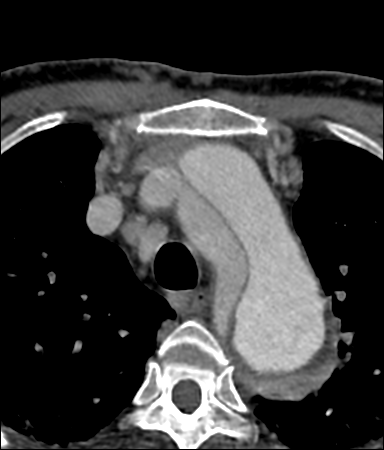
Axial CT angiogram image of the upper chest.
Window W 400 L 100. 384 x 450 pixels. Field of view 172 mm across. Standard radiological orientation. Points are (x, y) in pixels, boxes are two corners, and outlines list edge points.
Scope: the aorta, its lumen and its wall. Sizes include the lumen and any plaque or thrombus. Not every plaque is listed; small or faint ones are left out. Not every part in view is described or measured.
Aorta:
Aortic arch outline (206, 144) (228, 144) (254, 161) (330, 307) (329, 350) (309, 374) (258, 381) (230, 362) (227, 343) (215, 325) (215, 266) (191, 245) (172, 207) (150, 206) (141, 197) (154, 161): aneurysm with dissection, cut lengthwise, about 47 mm wide. True lumen: (203, 228). False lumen: outline (206, 144) (228, 144) (254, 161) (279, 205) (300, 256) (317, 282) (317, 294) (324, 300) (321, 346) (307, 363) (293, 371) (258, 373) (233, 349) (234, 315) (246, 294) (249, 278) (243, 245) (220, 213) (191, 187) (179, 168) (179, 159) (188, 150), about 180 HU. Non-calcified plaque or thrombus: (241, 366); (317, 359).
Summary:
Aneurysm with dissection of the aortic arch.